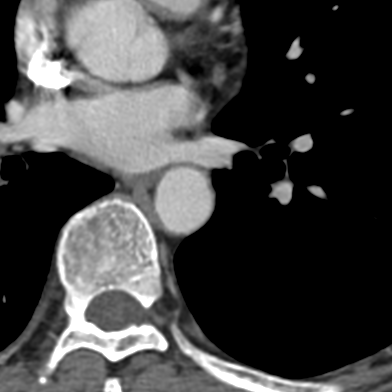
Axial CT angiography image of the chest.
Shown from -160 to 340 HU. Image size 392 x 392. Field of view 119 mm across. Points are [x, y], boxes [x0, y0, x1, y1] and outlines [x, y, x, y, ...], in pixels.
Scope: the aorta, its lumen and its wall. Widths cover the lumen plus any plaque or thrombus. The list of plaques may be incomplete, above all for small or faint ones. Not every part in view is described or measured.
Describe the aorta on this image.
Descending aorta outline [171, 168, 194, 168, 201, 172, 212, 194, 208, 217, 187, 233, 170, 231, 156, 213, 158, 183]: no aneurysm, dissection or stenosis, measuring 20 by 17 mm. Contrast-filled lumen: about 210 HU.